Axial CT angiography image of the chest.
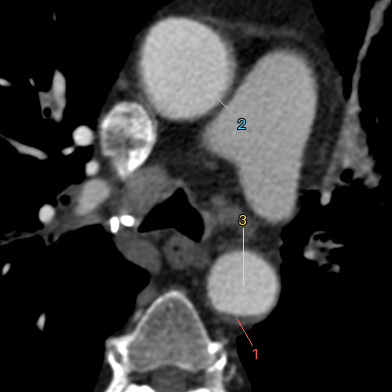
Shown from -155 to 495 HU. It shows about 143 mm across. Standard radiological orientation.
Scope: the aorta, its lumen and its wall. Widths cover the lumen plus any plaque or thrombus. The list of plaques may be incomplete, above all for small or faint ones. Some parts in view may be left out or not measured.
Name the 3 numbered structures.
1. Non-calcified plaque or thrombus in the descending thoracic aorta.
2. Patent lumen of the ascending aorta.
3. Patent lumen of the descending thoracic aorta.
No aneurysm, dissection or stenosis here. Atherosclerosis, with non-calcified plaque or thrombus.